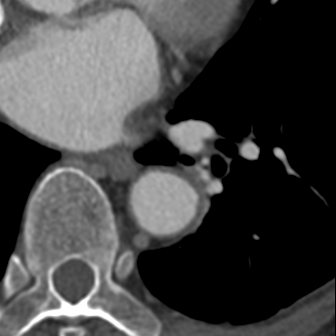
Transverse CT angiography image through the chest.
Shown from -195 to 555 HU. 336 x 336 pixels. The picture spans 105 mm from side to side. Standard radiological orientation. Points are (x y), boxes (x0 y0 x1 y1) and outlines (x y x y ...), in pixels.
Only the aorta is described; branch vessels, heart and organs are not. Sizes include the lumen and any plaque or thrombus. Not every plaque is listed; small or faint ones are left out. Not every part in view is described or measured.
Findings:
Descending aorta outline (161 161 186 167 198 179 204 195 198 222 187 233 170 239 144 233 132 221 126 205 132 179 144 167): not aneurysmal, dissected or narrowed, about 24 mm across. Lumen: outline (150 172 172 174 194 189 198 200 196 211 178 231 152 233 135 216 130 202 132 188 141 176). Non-calcified wall material: outline (161 161 186 167 198 179 202 190 199 192 172 173 142 172 144 167), along the anterior wall, near 40 HU.
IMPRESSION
No aneurysm, dissection or stenosis here. Atherosclerosis, with non-calcified plaque or thrombus.